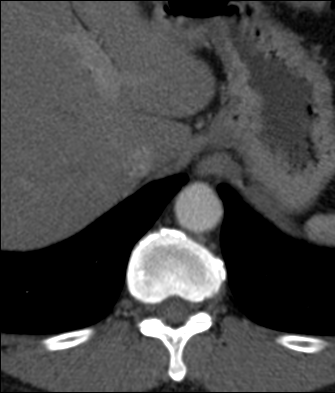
Axial CT angiogram image of the aorta.
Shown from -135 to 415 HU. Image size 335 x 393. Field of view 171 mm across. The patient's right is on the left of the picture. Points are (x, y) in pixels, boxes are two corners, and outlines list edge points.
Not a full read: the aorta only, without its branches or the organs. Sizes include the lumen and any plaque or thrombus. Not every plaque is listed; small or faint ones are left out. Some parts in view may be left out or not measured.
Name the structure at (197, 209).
Lumen of the aorta.
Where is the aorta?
Outline (196, 183) (213, 189) (222, 203) (222, 213) (218, 223) (203, 232) (193, 232) (183, 228) (174, 214) (174, 203) (178, 194) (186, 187).
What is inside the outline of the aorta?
Lumen: about 190 HU.
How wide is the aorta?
About 25 mm across.
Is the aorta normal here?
No aneurysm, dissection or stenosis.